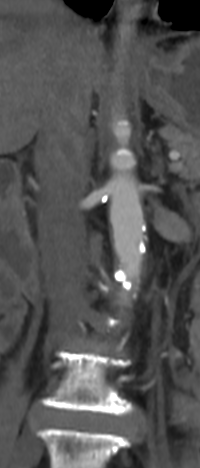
Coronal CT angiogram reformat of the abdominal aorta.
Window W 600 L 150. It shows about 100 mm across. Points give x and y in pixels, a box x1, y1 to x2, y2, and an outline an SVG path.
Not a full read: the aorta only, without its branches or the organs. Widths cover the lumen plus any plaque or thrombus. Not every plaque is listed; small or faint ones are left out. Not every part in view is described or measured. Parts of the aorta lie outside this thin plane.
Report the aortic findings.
[{"segment": "abdominal aorta", "location": "outline M119 147L130 150L134 160L127 171L142 193L147 251L136 296L120 315L123 323L107 324L113 319L109 313L117 297L113 275L117 252L109 236V203L104 197L109 194V180L118 171L111 159Z", "finding": "no aneurysm, dissection or stenosis", "size": "up to about 19 mm wide on this picture", "contrast-filled lumen": "outline M116 151L132 156L133 165L125 171L138 188L143 215L144 237L140 248L143 254L139 279L133 283L125 278L123 269L115 268L120 260L113 236L109 187L118 171L111 162Z", "non-calcified wall material": "(x=118, y=309)", "calcified plaque": "(x=104, y=199); (x=118, y=277); (x=123, y=151); (x=142, y=248); (x=143, y=228)"}]